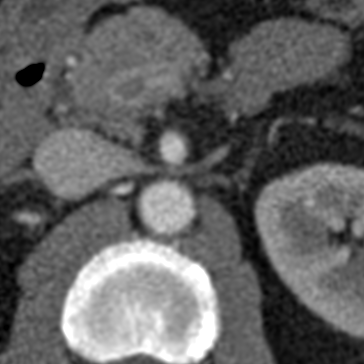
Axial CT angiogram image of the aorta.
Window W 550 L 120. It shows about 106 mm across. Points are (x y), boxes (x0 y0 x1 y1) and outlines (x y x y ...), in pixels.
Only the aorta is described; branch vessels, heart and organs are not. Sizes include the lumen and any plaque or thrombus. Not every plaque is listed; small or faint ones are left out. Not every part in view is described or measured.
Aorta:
Aorta outline (161 183 176 183 192 203 192 216 171 232 157 232 143 218 141 209 143 194): unremarkable, measuring 15 by 14 mm.
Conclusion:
Normal aorta here.